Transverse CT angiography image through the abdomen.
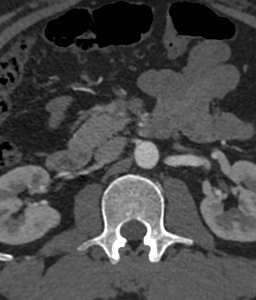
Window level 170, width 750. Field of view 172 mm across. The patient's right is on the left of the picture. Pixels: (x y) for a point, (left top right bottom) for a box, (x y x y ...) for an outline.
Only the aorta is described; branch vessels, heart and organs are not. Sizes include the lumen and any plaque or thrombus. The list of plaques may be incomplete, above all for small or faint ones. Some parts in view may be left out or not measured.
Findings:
Abdominal aorta (135 142 157 167): single lumen, without aneurysm or stenosis, 18 x 15 mm. Patent lumen: about 290 HU.
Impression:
No aneurysm, dissection or stenosis here.